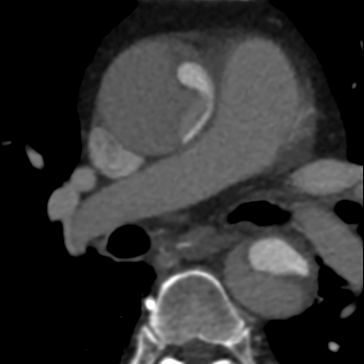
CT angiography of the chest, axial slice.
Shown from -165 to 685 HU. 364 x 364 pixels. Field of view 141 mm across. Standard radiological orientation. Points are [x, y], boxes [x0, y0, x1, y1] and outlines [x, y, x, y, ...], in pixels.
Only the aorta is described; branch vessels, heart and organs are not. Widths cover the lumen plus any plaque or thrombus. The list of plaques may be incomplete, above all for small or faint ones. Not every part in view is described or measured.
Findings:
Ascending aorta outline [148, 36, 173, 36, 190, 43, 208, 62, 214, 84, 213, 107, 190, 142, 172, 151, 156, 154, 114, 147, 105, 133, 107, 119, 101, 112, 101, 90, 110, 67, 131, 43]: dissection, about 46 mm across. True lumen: outline [185, 60, 200, 63, 214, 84, 213, 107, 187, 145, 182, 141, 181, 128, 189, 121, 193, 124, 196, 121, 196, 114, 205, 103, 197, 99, 195, 90, 189, 91, 185, 85, 172, 81, 176, 67], on the left side. False lumen: outline [148, 36, 180, 38, 200, 53, 178, 57, 170, 76, 179, 91, 201, 102, 176, 133, 173, 150, 150, 154, 113, 146, 101, 112, 110, 67, 131, 43], about 140 HU.
Descending thoracic aorta outline [259, 233, 280, 233, 292, 238, 306, 252, 311, 264, 311, 285, 306, 297, 296, 309, 285, 315, 259, 316, 250, 313, 233, 297, 226, 283, 229, 256, 240, 243]: dissection, with two lumens, 34 x 33 mm. True lumen: [271, 256], on the left anterior side. False lumen: [263, 298], on the right posterior side, about 160 HU. Non-calcified plaque or thrombus: [297, 280], on the left side.
Summary:
Dissection of the ascending aorta and descending thoracic aorta. The ascending aorta is involved: Stanford type A.